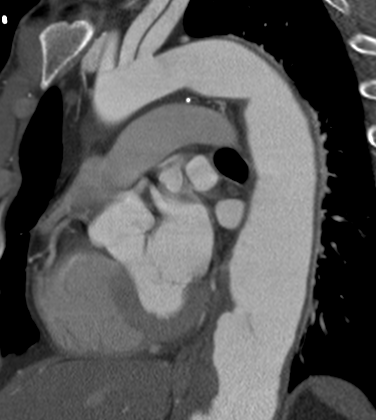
Oblique sagittal (candy-cane) CT angiogram reformat of the thoracic aorta.
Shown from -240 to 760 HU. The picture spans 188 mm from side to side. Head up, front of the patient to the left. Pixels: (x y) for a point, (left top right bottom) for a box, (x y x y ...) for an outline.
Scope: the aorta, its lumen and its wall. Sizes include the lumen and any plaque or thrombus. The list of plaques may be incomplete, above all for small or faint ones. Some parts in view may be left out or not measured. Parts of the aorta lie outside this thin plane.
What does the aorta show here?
Aorta from the ascending part to the arch outline (212 39 232 41 264 61 238 98 212 96 198 92 190 86 181 86 146 102 119 121 103 120 96 110 94 89 100 63 114 61 122 55 132 55 160 45 152 53 153 57 157 57 190 43): single lumen, without aneurysm or stenosis, greatest width here about 28 mm.
Aorta from the descending thoracic part to the diaphragm outline (265 61 279 75 300 107 312 141 312 237 304 298 293 341 279 371 271 419 184 419 190 411 188 407 198 371 211 348 210 341 214 340 230 261 250 215 257 187 258 173 244 113 250 100 239 97): aneurysmal dilatation, greatest width here about 40 mm. Non-calcified plaque or thrombus: (204 393); (227 305).